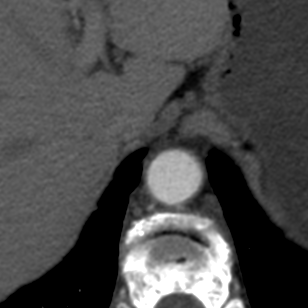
Axial CT angiogram image of the aorta.
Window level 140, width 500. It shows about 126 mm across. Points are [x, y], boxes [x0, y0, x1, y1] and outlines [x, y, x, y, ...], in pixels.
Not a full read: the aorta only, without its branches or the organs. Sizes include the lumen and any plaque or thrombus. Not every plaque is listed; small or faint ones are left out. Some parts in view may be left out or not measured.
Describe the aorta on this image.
Aorta [147, 150, 201, 204]: single lumen, without aneurysm or stenosis, about 22 mm across.